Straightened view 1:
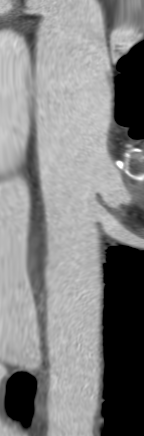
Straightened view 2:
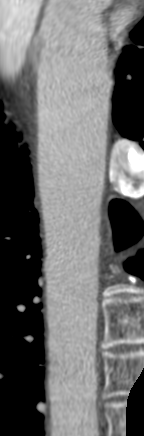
CT angiography: the aorta straightened along its center line, two perpendicular views.
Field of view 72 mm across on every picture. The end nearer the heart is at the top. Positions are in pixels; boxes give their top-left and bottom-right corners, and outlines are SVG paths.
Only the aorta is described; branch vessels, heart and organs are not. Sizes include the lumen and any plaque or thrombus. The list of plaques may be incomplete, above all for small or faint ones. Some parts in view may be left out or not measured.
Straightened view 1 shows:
Aorta from the ascending part to the descending thoracic part x1=27 y1=0 x2=119 y2=435: mild dilatation in the arch, greatest width here about 37 mm. Non-calcified plaque or thrombus: outline M47 365L50 366L47 394L49 397L48 418L43 419V390Z; (x=46, y=430); outline M96 410L99 411V419L102 421L100 435H92L93 416Z.
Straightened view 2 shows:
Aorta from the ascending part to the descending thoracic part x1=26 y1=0 x2=111 y2=435: mildly dilated in the arch, up to about 36 mm wide on this picture. Non-calcified plaque or thrombus: (x=34, y=157); (x=47, y=420).
Summary:
Mild dilatation of the aortic arch. Atherosclerosis, with non-calcified plaque or thrombus.